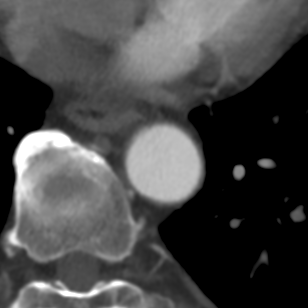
CT angiogram of the chest, axial slice.
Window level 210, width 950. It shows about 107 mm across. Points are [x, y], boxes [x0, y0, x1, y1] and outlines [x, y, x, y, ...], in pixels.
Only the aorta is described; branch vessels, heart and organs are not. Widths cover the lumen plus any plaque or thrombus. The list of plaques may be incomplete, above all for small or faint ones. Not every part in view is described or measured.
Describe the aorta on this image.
Descending thoracic aorta [126, 124, 200, 201]: normal, 28 x 25 mm. Patent lumen: near 440 HU.